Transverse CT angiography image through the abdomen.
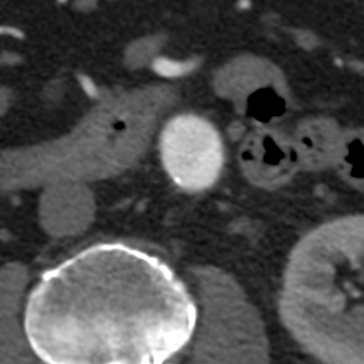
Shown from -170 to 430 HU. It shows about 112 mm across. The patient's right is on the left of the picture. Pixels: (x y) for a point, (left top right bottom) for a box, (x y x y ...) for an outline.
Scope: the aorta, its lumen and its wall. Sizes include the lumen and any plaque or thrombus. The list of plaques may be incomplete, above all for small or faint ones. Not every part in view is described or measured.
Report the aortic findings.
[{"segment": "abdominal aorta", "location": "outline (179 115 205 120 218 133 223 149 223 163 216 179 201 190 178 190 167 177 160 157 160 136 165 126)", "finding": "no aneurysm, dissection or stenosis", "size": "about 19 mm wide, cut at a slant", "lumen": "about 280 HU", "calcified plaque": "(177 179), on the right posterior side"}]